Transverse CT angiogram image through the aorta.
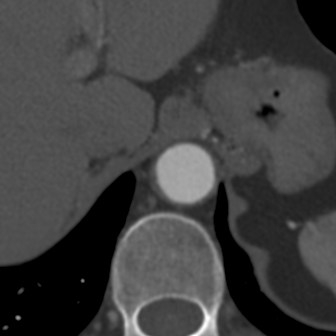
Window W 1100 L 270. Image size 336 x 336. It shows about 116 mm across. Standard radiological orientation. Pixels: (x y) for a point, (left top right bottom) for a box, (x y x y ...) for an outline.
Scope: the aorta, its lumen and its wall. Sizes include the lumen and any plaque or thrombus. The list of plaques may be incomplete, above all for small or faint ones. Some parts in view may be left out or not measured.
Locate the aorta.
(148 144 213 207).
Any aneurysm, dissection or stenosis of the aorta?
No aneurysm, dissection or stenosis.
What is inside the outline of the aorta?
Patent lumen: about 420 HU. Non-calcified plaque or thrombus: (152 174), on the right side.
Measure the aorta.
Diameter about 22 mm.